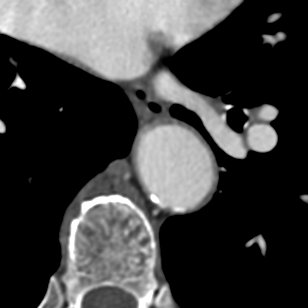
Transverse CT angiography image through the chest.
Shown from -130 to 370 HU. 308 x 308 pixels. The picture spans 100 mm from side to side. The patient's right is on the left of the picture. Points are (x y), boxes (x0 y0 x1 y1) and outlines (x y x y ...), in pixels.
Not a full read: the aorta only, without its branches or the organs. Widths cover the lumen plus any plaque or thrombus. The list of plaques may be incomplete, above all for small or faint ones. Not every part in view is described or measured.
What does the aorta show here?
[{"segment": "descending aorta", "location": "(139 125 210 211)", "finding": "not aneurysmal, dissected or narrowed", "size": "about 22 mm wide, cut at a slant", "calcified plaque": "(154 198), on the posterior side"}]